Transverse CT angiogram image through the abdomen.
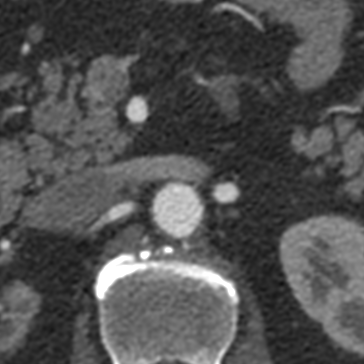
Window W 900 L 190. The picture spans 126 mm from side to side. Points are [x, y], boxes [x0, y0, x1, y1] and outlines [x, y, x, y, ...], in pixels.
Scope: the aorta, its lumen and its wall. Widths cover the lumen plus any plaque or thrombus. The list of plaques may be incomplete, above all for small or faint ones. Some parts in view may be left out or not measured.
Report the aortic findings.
[{"segment": "abdominal aorta", "location": "[155, 185, 201, 234]", "finding": "no aneurysm, dissection or stenosis", "size": "about 17 mm across"}]